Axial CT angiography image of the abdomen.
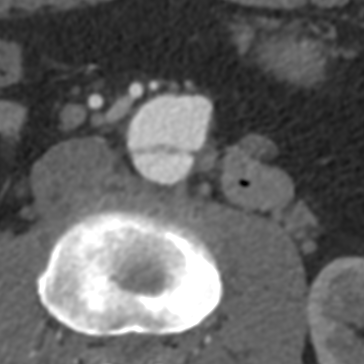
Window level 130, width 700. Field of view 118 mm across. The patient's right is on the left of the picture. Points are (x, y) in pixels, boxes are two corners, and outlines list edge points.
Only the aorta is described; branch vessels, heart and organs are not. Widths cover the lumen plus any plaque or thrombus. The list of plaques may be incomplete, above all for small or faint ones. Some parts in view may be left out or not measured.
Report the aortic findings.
Abdominal aorta (130, 96)-(205, 182): dissected, with a true and a false lumen, 30 x 24 mm. True lumen: (164, 167), on the posterior side. False lumen: outline (159, 96) (198, 96) (203, 101) (205, 132) (199, 147) (183, 152) (164, 143) (150, 151) (130, 148) (130, 125) (134, 117), on the anterior side, about 290 HU.